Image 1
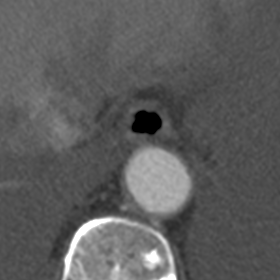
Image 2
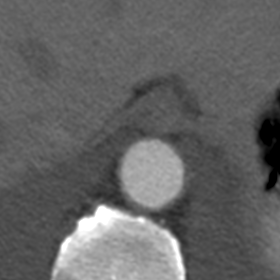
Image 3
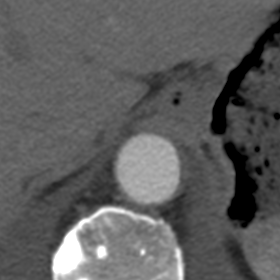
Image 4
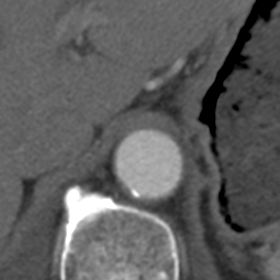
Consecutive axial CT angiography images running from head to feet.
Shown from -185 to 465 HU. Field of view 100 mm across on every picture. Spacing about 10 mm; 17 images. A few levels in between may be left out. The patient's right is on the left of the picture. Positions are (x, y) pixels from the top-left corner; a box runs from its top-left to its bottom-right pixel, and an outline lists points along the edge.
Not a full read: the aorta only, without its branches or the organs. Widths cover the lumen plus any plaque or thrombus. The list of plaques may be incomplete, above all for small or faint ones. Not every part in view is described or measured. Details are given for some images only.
Image 4. Aorta (116, 132)-(180, 196): no aneurysm, dissection or stenosis, measuring 24 by 23 mm. Calcified plaque: (135, 193), on the right posterior side.
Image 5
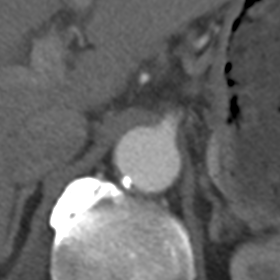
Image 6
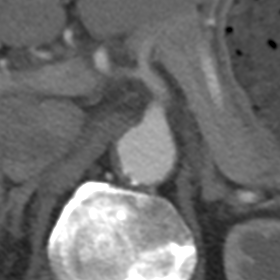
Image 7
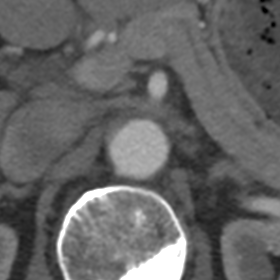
Image 5. Abdominal aorta (116, 128)-(178, 191): single lumen, without aneurysm or stenosis, 24 x 22 mm. Calcified plaque: (126, 180), along the right posterior wall.
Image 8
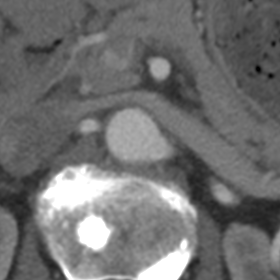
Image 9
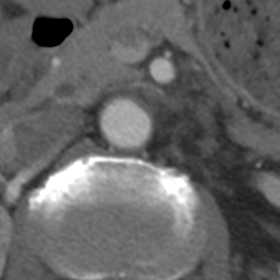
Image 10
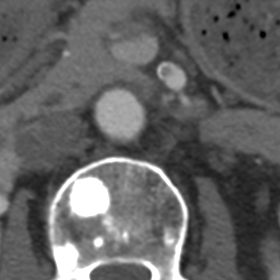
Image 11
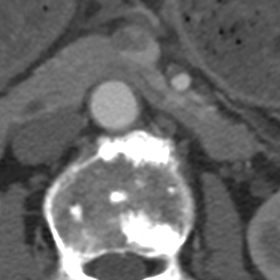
Image 11. Abdominal aorta (93, 83)-(135, 127): no aneurysm, dissection or stenosis, 17 x 15 mm.
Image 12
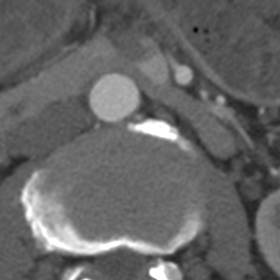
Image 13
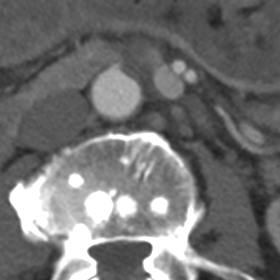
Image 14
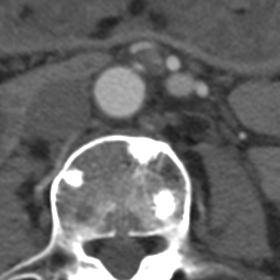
Image 13. Abdominal aorta (93, 70)-(139, 116): not aneurysmal, dissected or narrowed, measuring 17 by 16 mm.
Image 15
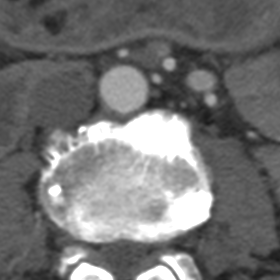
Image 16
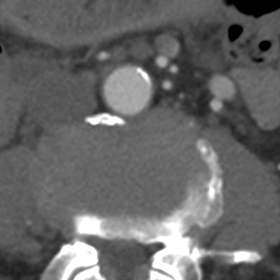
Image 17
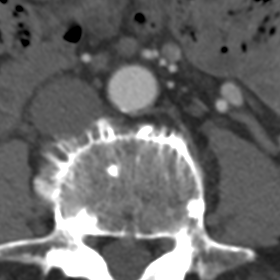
Image 17. Abdominal aorta (110, 68)-(154, 108): single lumen, without aneurysm or stenosis, about 15 mm across.
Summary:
No aneurysm, dissection or stenosis on these images. Atherosclerosis, with calcified plaque and non-calcified plaque or thrombus.